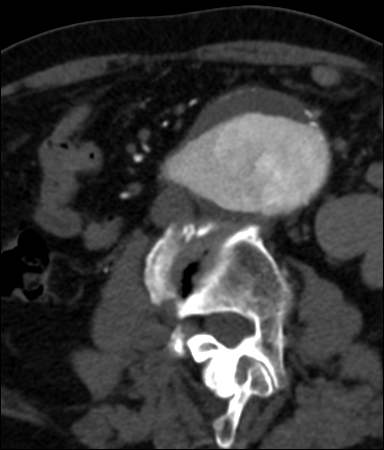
CT angiography of the abdomen, axial slice.
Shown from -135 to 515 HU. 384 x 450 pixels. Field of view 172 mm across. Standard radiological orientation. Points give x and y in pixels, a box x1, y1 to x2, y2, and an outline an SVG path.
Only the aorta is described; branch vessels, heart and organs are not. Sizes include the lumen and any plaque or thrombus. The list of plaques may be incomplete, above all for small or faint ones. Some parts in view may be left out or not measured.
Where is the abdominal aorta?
x1=167 y1=84 x2=327 y2=222.
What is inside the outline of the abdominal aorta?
Lumen: (x=259, y=163), about 270 HU. Non-calcified wall material: outline M200 197H205L232 212H260L266 216L284 212V215L266 222H238L213 212Z, along the posterior wall; outline M239 84H266L292 95L303 105L300 111L309 118V123L296 122L284 116L262 114L259 111H247L218 123L194 140L183 143L186 129L200 106L216 93Z, on the anterior side.
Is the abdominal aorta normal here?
Aneurysmal.
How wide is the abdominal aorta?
Diameter about 65 mm.